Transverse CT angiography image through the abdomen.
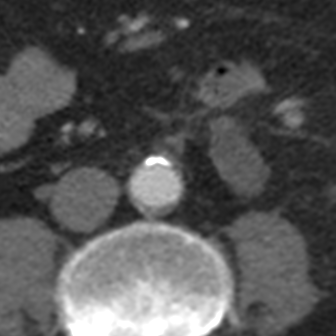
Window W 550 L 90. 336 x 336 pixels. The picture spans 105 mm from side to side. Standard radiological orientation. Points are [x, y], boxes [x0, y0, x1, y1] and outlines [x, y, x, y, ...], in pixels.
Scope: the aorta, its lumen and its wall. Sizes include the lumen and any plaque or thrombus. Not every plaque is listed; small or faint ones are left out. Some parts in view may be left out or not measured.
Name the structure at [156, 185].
Patent lumen of the abdominal aorta.
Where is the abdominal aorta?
Outline [147, 157, 167, 157, 184, 172, 184, 199, 171, 212, 147, 214, 127, 194, 129, 173, 138, 161].
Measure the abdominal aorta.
About 18 mm across.
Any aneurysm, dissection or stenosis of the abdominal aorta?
Not aneurysmal, dissected or narrowed.
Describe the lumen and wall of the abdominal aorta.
Patent lumen: [156, 185], about 210 HU. Non-calcified wall material: outline [177, 166, 184, 172, 186, 192, 171, 212, 147, 214, 143, 207, 139, 210, 132, 203, 127, 194, 130, 189, 151, 206, 176, 200, 181, 188, 173, 171], along the left posterior wall, about 60 HU. Calcified plaque: [151, 161], along the anterior wall.